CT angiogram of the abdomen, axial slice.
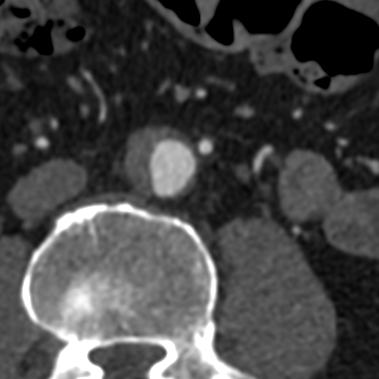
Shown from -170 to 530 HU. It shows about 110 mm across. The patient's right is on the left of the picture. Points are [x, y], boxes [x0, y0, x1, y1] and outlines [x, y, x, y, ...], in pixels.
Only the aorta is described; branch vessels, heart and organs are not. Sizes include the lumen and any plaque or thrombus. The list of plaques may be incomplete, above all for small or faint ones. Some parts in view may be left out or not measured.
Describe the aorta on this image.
Abdominal aorta outline [159, 125, 185, 132, 199, 155, 192, 181, 171, 195, 143, 188, 129, 165, 136, 139]: no aneurysm, dissection or stenosis, diameter about 20 mm. Patent lumen: [172, 165], on the left posterior side, near 320 HU. Non-calcified wall material: [141, 154], on the right anterior side, about 70 HU.